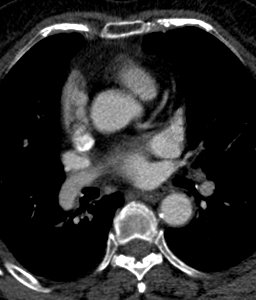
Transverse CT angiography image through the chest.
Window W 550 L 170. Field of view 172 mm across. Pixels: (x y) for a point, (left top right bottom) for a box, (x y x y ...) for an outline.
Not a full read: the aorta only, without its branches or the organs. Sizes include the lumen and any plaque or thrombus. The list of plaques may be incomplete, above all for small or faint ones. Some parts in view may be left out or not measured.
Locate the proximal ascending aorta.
Outline (107 91 130 95 140 106 140 112 137 115 132 117 123 126 114 130 101 130 95 125 91 117 92 107 96 99 100 94).
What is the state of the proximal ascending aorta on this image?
No aneurysm, dissection or stenosis.
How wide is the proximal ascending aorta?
Short axis about 26 mm (oblique cut).
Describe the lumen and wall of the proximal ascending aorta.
Lumen: about 240 HU.
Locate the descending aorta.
Outline (168 194 181 194 189 201 190 215 182 223 172 224 158 216 158 203).
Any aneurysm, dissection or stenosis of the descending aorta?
Not aneurysmal, dissected or narrowed.
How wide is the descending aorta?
Measuring 23 by 21 mm.
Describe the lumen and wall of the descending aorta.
Lumen: about 240 HU. Wall calcification: (161 215), along the right posterior wall.